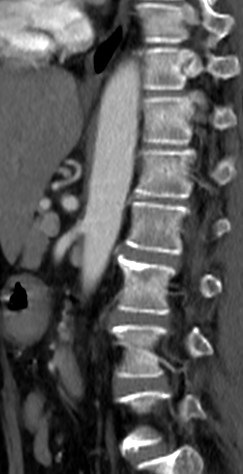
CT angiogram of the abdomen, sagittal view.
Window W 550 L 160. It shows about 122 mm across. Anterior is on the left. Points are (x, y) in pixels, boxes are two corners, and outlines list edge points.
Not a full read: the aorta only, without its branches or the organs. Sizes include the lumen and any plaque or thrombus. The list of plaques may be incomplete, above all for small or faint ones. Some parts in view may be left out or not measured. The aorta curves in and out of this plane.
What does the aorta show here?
Aorta from the diaphragm to the abdominal part outline (125, 64) (135, 64) (138, 72) (136, 139) (132, 150) (131, 176) (121, 221) (108, 258) (93, 285) (84, 285) (85, 235) (82, 227) (76, 223) (85, 216) (89, 203) (90, 180) (102, 98) (107, 85): not aneurysmal, dissected or narrowed, greatest width here about 20 mm.